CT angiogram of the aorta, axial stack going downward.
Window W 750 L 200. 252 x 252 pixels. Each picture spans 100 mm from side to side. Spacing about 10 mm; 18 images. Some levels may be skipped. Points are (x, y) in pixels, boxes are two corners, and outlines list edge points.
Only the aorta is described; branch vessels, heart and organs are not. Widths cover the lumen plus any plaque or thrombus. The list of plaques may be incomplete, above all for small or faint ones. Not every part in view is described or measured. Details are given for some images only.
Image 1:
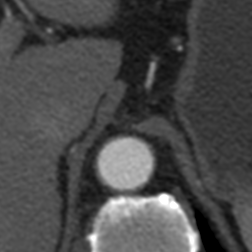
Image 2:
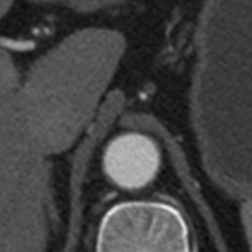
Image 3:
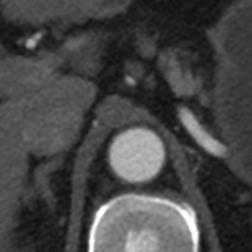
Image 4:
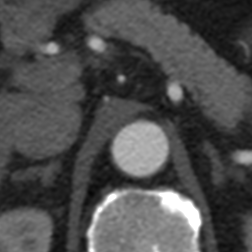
Image 1. Aorta outline (118, 140) (136, 140) (148, 150) (151, 169) (146, 179) (136, 186) (115, 187) (103, 177) (100, 170) (102, 151): not aneurysmal, dissected or narrowed, diameter about 20 mm.
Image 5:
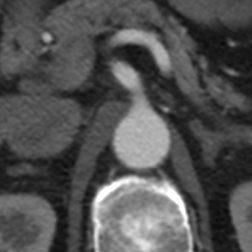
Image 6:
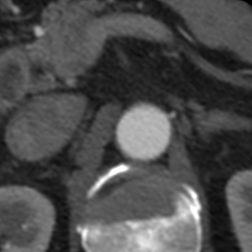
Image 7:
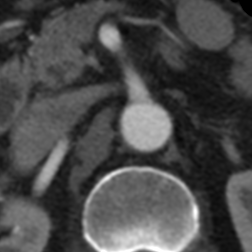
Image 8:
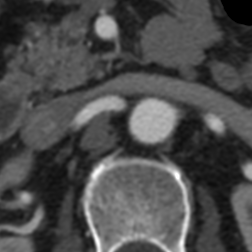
Image 6. Abdominal aorta outline (138, 107) (152, 107) (163, 114) (168, 123) (168, 140) (151, 157) (132, 155) (118, 140) (120, 121): not aneurysmal, dissected or narrowed, diameter about 20 mm.
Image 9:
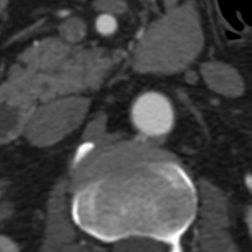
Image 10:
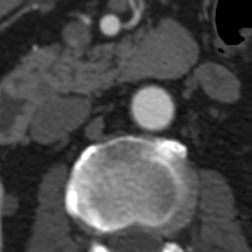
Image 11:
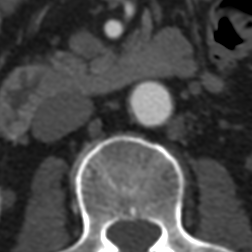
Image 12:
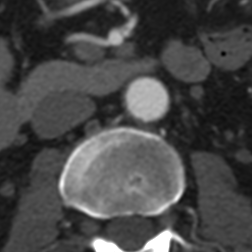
Image 11. Abdominal aorta outline (142, 84) (156, 84) (166, 92) (168, 115) (161, 122) (145, 123) (135, 113) (132, 97): not aneurysmal, dissected or narrowed, 17 x 15 mm.
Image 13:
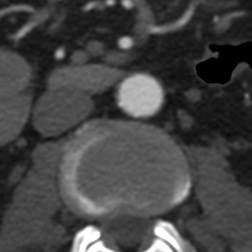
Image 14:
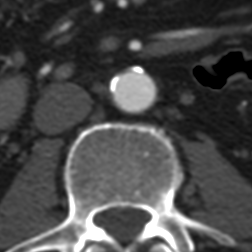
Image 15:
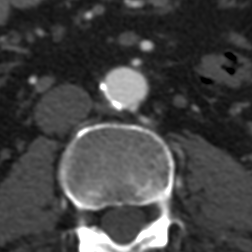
Image 15. Abdominal aorta outline (120, 69) (136, 72) (144, 82) (144, 95) (136, 101) (136, 105) (124, 110) (117, 110) (103, 93) (103, 83) (107, 77) (114, 70): no aneurysm, dissection or stenosis, about 16 mm across. Calcified plaque: (103, 86), on the right side.
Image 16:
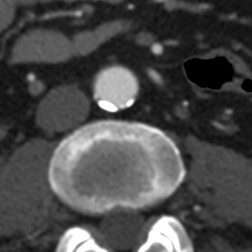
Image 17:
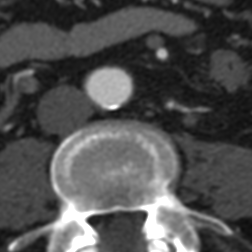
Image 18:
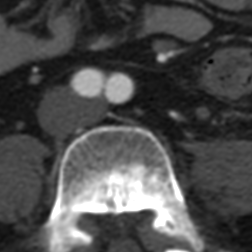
Image 18. Right iliac artery outline (83, 70) (93, 70) (101, 76) (102, 88) (95, 95) (82, 95) (75, 88) (75, 77): not aneurysmal, dissected or narrowed, measuring 12 by 10 mm. Left iliac artery outline (116, 75) (124, 75) (131, 82) (131, 91) (122, 100) (112, 100) (105, 91) (105, 84): not aneurysmal, dissected or narrowed, short axis about 10 mm (oblique cut).
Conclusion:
No aneurysm, dissection or stenosis on these images. Atherosclerosis, with calcified plaque.